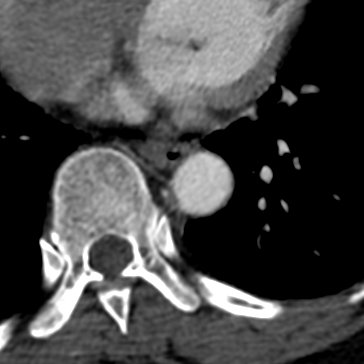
Axial CT angiogram image of the chest.
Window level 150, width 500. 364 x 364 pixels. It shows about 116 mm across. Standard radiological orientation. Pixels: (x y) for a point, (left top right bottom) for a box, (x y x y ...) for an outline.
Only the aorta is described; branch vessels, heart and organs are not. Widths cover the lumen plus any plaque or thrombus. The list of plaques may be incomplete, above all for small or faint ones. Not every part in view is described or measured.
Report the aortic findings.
Descending thoracic aorta (172 152 232 212): no aneurysm, dissection or stenosis, diameter about 19 mm.